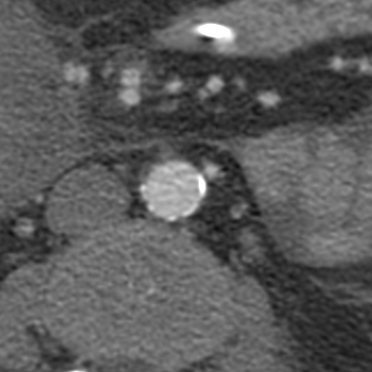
Axial CT angiography image of the abdomen.
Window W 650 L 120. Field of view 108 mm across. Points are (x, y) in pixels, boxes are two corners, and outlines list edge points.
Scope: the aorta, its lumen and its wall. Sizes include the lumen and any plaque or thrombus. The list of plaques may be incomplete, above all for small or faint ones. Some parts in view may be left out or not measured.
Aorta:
Abdominal aorta (142, 161)-(208, 218): not aneurysmal, dissected or narrowed, measuring 19 by 17 mm. Patent lumen: outline (168, 161) (181, 161) (194, 169) (199, 196) (182, 208) (161, 211) (147, 199) (148, 179), near 230 HU. Wall calcification: (202, 185), on the left side.
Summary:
No aneurysm, dissection or stenosis here. Aortic wall calcification.